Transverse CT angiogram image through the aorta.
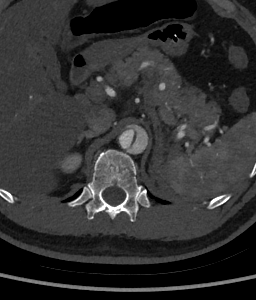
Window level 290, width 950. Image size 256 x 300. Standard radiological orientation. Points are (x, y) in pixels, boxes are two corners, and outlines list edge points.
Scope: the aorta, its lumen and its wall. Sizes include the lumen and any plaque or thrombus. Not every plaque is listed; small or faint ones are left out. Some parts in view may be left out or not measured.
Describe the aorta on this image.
Aorta (119, 125)-(146, 153): dissection. True lumen: (126, 138), along the right wall. False lumen: outline (134, 126) (140, 127) (146, 134) (146, 145) (144, 149) (137, 153) (128, 151) (132, 148) (138, 133), along the left wall, about 290 HU.